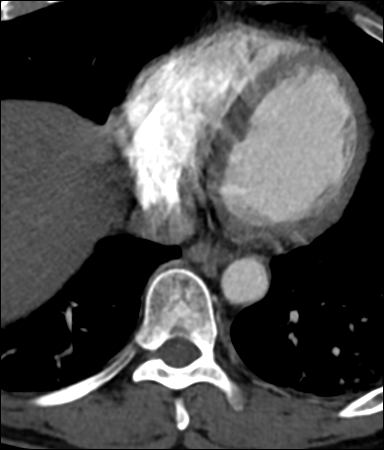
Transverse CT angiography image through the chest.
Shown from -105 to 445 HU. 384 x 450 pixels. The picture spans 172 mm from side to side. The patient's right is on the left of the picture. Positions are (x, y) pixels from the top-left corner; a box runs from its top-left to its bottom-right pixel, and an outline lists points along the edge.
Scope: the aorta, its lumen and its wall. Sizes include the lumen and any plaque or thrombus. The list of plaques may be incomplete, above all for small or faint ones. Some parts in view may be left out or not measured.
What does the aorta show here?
[{"segment": "descending aorta", "location": "(222, 260)-(266, 302)", "finding": "single lumen, without aneurysm or stenosis", "size": "21 x 19 mm"}]